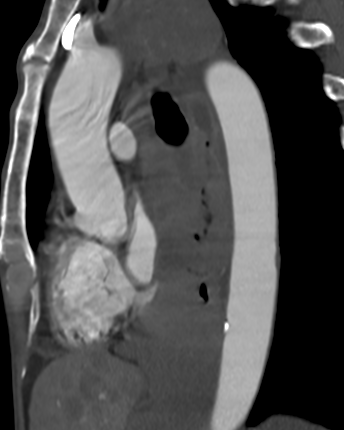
Oblique sagittal (candy-cane) CT angiogram reformat of the thoracic aorta.
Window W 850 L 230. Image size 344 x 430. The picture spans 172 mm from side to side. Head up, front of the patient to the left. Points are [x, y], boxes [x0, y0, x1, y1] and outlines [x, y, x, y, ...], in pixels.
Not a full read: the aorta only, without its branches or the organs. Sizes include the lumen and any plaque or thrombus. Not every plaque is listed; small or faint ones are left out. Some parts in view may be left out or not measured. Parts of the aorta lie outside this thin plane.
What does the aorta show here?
Ascending aorta: [48, 41, 125, 213]
- finding: no aneurysm, dissection or stenosis
- size: greatest width here about 30 mm
Aorta from the descending thoracic part to the diaphragm: outline [218, 62, 233, 64, 246, 74, 256, 89, 272, 149, 277, 200, 275, 240, 279, 268, 272, 333, 255, 393, 243, 419, 234, 429, 213, 429, 211, 425, 220, 380, 225, 338, 223, 326, 227, 321, 234, 248, 227, 149, 218, 113, 207, 88, 207, 72]
- finding: no aneurysm, dissection or stenosis
- size: greatest width here about 24 mm
- non-calcified plaque or thrombus: [277, 259], about 50 HU
- calcified plaque: [226, 326]